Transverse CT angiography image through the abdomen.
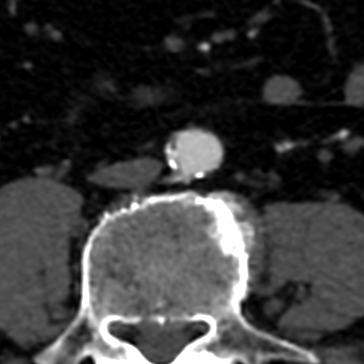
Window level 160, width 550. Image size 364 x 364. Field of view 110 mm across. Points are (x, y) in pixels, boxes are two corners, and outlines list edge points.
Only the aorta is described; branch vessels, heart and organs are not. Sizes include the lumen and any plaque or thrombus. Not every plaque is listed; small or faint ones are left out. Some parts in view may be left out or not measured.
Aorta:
Abdominal aorta (166, 131)-(220, 179): single lumen, without aneurysm or stenosis, 17 x 14 mm. Lumen: outline (189, 131) (199, 131) (201, 137) (213, 135) (220, 145) (220, 160) (211, 170) (185, 177) (176, 162) (179, 154) (176, 148) (181, 145) (176, 141) (181, 132) (187, 135), about 280 HU. Calcified plaque: (172, 163), along the right wall; (199, 174), on the posterior side.
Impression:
No aneurysm, dissection or stenosis here. Atherosclerosis, with aortic wall calcification.